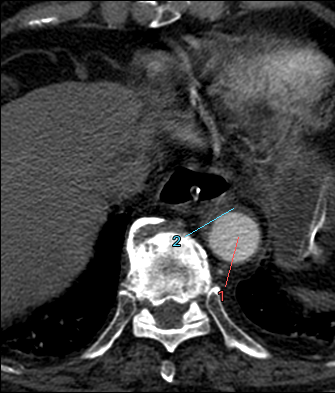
CT angiography of the chest, axial slice.
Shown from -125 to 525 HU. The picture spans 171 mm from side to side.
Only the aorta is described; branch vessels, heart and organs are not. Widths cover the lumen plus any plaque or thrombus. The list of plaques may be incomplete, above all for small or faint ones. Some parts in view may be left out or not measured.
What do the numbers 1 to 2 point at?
1. Lumen of the descending thoracic aorta.
2. Non-calcified plaque or thrombus in the descending thoracic aorta.
No aneurysm, dissection or stenosis here. Atherosclerosis, with non-calcified plaque or thrombus.